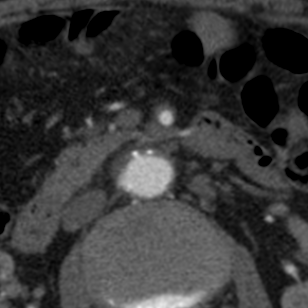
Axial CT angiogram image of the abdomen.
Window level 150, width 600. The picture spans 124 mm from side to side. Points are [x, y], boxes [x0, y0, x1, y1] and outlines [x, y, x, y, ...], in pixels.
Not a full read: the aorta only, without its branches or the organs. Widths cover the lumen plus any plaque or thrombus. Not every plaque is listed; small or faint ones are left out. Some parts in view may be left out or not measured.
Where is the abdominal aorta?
Outline [131, 147, 153, 149, 170, 166, 173, 183, 166, 191, 137, 194, 114, 179, 114, 159].
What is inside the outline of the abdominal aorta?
Contrast-filled lumen: [147, 175], about 270 HU. Non-calcified wall material: [120, 163], on the right side; [144, 151], on the anterior side.
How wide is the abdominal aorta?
About 19 mm wide, cut at a slant.
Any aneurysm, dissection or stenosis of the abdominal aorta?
No aneurysm, dissection or stenosis.